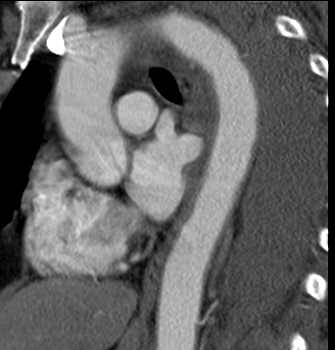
Oblique sagittal (candy-cane) CT angiogram reformat of the thoracic aorta.
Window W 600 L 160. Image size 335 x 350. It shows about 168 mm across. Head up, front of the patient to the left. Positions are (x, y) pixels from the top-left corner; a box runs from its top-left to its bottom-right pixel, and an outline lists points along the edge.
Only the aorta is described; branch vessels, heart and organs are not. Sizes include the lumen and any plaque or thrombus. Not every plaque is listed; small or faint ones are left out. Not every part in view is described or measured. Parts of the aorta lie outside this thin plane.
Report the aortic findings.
Ascending aorta outline (76, 28) (83, 28) (86, 32) (116, 31) (123, 36) (120, 38) (124, 43) (122, 57) (119, 58) (116, 78) (108, 96) (109, 111) (120, 135) (67, 135) (60, 123) (56, 92) (61, 68) (66, 59) (65, 55) (61, 55) (66, 51) (62, 34): single lumen, without aneurysm or stenosis, greatest width here about 27 mm.
Aorta from the arch to the diaphragm outline (169, 14) (201, 22) (229, 41) (247, 71) (256, 112) (245, 171) (202, 272) (192, 349) (157, 349) (161, 291) (192, 199) (205, 183) (219, 128) (220, 103) (212, 74) (181, 51) (161, 28) (159, 32) (157, 22): single lumen, without aneurysm or stenosis, greatest width here about 20 mm.